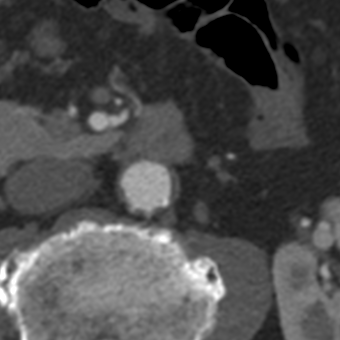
CT angiography of the abdomen, axial slice.
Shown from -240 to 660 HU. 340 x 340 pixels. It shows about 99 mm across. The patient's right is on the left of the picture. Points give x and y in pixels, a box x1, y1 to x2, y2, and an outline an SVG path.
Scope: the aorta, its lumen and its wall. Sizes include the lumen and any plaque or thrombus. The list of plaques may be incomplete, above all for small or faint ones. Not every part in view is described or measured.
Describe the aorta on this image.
Abdominal aorta x1=119 y1=159 x2=178 y2=213: single lumen, without aneurysm or stenosis, diameter about 17 mm. Patent lumen: (x=146, y=185). Non-calcified wall material: (x=174, y=186), on the left side. Calcified plaque: (x=165, y=202), on the left posterior side.